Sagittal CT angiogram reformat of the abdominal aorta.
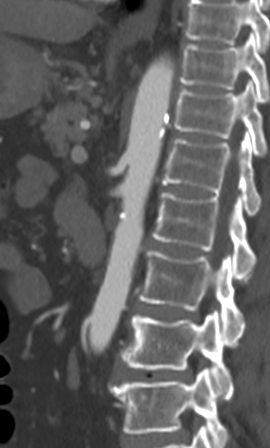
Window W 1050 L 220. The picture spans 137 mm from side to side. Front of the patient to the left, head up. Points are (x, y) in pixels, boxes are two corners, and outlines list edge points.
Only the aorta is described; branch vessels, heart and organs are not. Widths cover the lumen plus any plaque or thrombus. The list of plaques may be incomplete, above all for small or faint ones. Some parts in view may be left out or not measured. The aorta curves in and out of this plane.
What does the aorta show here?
Aorta from the diaphragm to the abdominal part: outline (156, 61) (169, 61) (172, 66) (167, 109) (169, 121) (143, 203) (143, 231) (124, 307) (110, 339) (101, 350) (94, 350) (90, 323) (110, 262) (119, 215) (123, 211) (120, 186) (127, 174) (123, 168) (123, 154) (127, 150) (132, 112) (139, 85)
- finding: single lumen, without aneurysm or stenosis
- size: greatest width here about 19 mm
- calcified plaque: (122, 215); (161, 132); (166, 118)